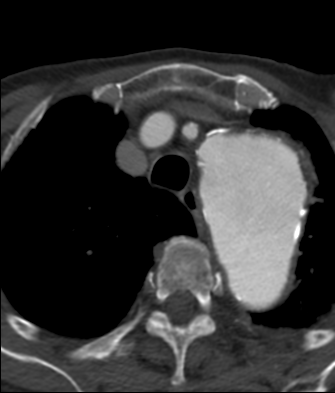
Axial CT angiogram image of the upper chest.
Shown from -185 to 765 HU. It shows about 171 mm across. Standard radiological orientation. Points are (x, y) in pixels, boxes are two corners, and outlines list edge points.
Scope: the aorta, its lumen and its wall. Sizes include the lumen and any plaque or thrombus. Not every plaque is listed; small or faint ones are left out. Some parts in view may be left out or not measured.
Aorta:
Aortic arch (193, 127)-(313, 308): aneurysmal dilatation, about 57 mm wide, cut at a slant. Non-calcified plaque or thrombus: (273, 133), on the anterior side; (293, 269), on the left posterior side; outline (282, 132) (298, 144) (306, 158) (313, 181) (311, 199) (307, 197) (307, 183) (301, 172) (299, 156) (283, 142), on the left anterior side. Wall calcification: (221, 130), along the anterior wall; (296, 233), on the left side.
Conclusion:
Aneurysm of the aortic arch. Calcified plaque and non-calcified plaque or thrombus.